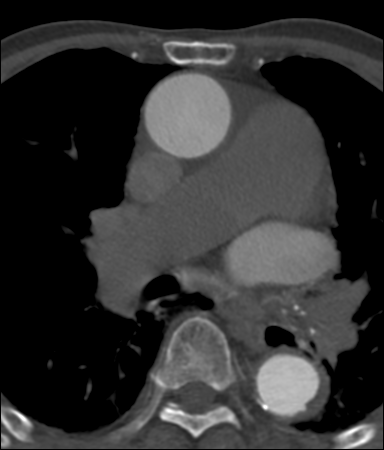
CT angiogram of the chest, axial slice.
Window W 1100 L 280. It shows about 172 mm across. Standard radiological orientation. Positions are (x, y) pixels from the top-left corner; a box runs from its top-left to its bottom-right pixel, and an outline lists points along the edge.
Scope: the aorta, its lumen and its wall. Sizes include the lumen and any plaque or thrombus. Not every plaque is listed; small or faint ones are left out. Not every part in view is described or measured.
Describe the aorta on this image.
Ascending aorta: outline (186, 74) (212, 78) (224, 90) (230, 105) (230, 119) (224, 137) (212, 149) (196, 156) (177, 156) (168, 152) (152, 139) (146, 125) (146, 105) (156, 87) (168, 78)
- finding: borderline calibre; not dissected or narrowed
- size: diameter about 38 mm
Descending aorta: outline (278, 354) (302, 357) (323, 375) (327, 395) (323, 405) (315, 413) (305, 417) (282, 416) (266, 410) (258, 402) (258, 369) (270, 357)
- finding: mild dilatation
- size: measuring 33 by 28 mm
- non-calcified plaque or thrombus: outline (320, 377) (324, 378) (327, 385) (323, 405) (309, 416) (296, 417) (297, 413) (306, 410) (306, 404) (317, 393), on the left posterior side
- wall calcification: (265, 406), on the right posterior side